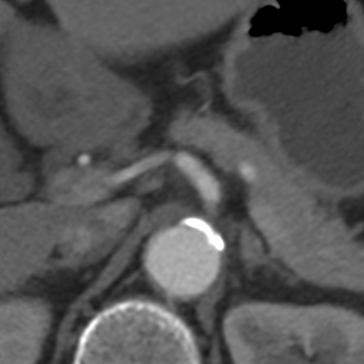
CT angiogram of the abdomen, axial slice.
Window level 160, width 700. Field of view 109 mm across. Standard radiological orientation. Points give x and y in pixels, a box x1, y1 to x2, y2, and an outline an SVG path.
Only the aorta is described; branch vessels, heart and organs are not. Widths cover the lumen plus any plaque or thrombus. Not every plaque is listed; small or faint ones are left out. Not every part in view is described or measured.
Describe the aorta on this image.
Abdominal aorta x1=147 y1=220 x2=218 y2=295: single lumen, without aneurysm or stenosis, measuring 25 by 21 mm. Patent lumen: (x=185, y=253), about 280 HU. Calcified plaque: (x=193, y=222), on the anterior side; (x=218, y=243), on the left anterior side.